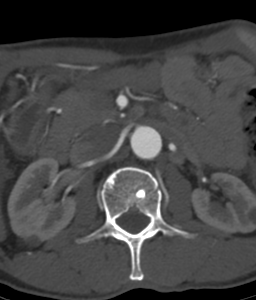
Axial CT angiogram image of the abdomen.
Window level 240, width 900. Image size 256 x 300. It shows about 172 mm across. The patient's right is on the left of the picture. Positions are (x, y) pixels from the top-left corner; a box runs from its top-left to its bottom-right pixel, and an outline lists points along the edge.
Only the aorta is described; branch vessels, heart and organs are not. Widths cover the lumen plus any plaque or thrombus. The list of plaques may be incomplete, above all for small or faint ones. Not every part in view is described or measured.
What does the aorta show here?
[{"segment": "abdominal aorta", "location": "outline (140, 127) (151, 127) (159, 135) (159, 149) (152, 156) (141, 156) (132, 146) (132, 137)", "finding": "not aneurysmal, dissected or narrowed", "size": "21 x 19 mm", "lumen": "about 450 HU"}]